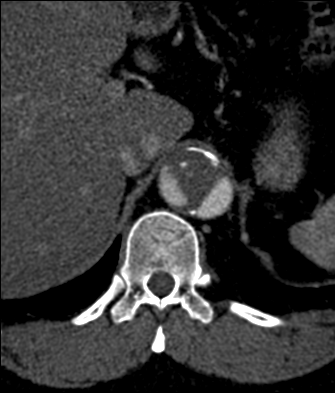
Axial CT angiography image of the aorta.
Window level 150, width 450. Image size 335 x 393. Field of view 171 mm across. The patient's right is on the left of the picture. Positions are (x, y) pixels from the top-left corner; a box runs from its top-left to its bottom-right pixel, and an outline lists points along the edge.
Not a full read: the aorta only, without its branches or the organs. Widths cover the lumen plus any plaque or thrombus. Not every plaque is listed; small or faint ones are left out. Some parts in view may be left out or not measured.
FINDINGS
Aorta (160, 144)-(231, 216): dissected and aneurysmal, 39 x 34 mm. True lumen: outline (223, 178) (231, 188) (227, 205) (218, 214) (200, 215) (199, 208), on the left posterior side, near 210 HU. False lumen: outline (162, 178) (169, 182) (171, 179) (176, 181) (175, 190) (185, 199) (184, 202) (182, 201) (179, 205) (164, 196) (161, 187), on the right posterior side, near 190 HU. Non-calcified wall material: outline (181, 147) (188, 151) (191, 149) (200, 152) (212, 166) (221, 162) (226, 165) (228, 177) (223, 177) (211, 189) (198, 209) (194, 206) (185, 211) (179, 209) (178, 206) (185, 203) (186, 199) (176, 187) (177, 181) (161, 175) (161, 170) (168, 168) (164, 165) (165, 160), about 40 HU. Wall calcification: (208, 154), on the anterior side.
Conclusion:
Aneurysm with dissection of the aorta. Aortic wall calcification.